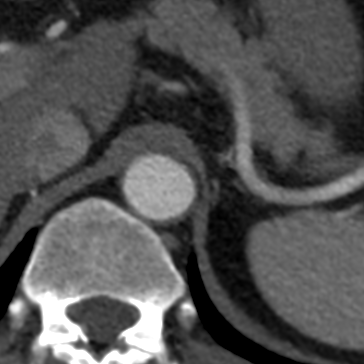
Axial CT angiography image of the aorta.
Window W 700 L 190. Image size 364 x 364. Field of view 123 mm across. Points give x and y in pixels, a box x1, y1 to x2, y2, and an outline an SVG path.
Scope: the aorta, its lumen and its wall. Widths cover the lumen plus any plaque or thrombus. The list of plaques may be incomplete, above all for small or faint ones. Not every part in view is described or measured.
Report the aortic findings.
Aorta x1=125 y1=156 x2=193 y2=226: not aneurysmal, dissected or narrowed, 26 x 21 mm. Non-calcified plaque or thrombus: (x=173, y=220), on the left posterior side.